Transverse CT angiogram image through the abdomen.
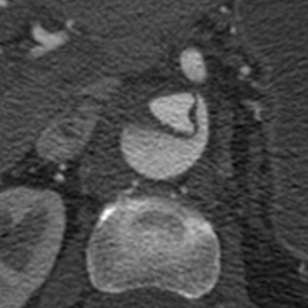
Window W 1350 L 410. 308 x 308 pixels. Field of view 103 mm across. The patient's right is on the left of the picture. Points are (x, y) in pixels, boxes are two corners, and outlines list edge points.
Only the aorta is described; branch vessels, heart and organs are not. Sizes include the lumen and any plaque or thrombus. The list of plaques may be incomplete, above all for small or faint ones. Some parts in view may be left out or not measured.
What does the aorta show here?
Abdominal aorta (119, 93)-(208, 178): dissected, with a true and a false lumen, 33 x 25 mm. True lumen: (172, 111), on the anterior side, about 580 HU. False lumen: (167, 156), along the posterior wall, near 520 HU.